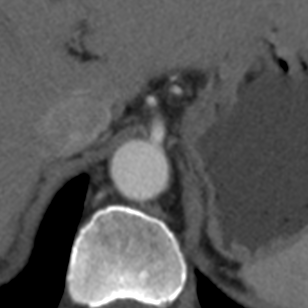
Axial CT angiogram image of the aorta.
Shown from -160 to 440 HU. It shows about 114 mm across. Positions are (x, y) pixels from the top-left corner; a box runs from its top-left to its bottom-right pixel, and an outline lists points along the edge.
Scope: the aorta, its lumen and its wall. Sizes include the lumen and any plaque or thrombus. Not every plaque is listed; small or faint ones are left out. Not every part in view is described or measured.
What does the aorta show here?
Aorta: outline (129, 143) (152, 144) (164, 159) (164, 185) (148, 197) (128, 196) (116, 183) (114, 158)
- finding: not aneurysmal, dissected or narrowed
- size: measuring 21 by 20 mm